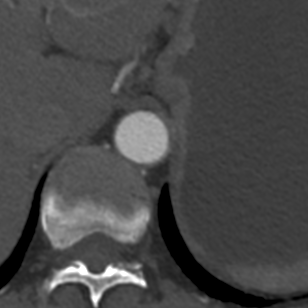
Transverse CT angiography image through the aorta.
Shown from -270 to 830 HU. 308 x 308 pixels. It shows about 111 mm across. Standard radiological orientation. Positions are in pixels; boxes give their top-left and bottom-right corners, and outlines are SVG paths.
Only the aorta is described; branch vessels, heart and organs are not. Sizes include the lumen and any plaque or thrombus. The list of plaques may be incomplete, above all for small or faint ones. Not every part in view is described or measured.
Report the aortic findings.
[{"segment": "aorta", "location": "outline M134 112H149L166 129L164 154L153 163L132 160L118 148V126Z", "finding": "no aneurysm, dissection or stenosis", "size": "about 19 mm across"}]